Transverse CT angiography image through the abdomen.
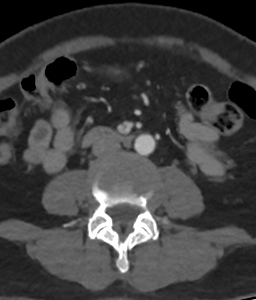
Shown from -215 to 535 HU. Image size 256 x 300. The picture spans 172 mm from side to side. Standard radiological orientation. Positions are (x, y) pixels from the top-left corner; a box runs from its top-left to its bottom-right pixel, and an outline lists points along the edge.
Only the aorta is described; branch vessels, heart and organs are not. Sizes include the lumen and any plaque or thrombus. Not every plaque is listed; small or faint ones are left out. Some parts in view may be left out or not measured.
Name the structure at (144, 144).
Contrast-filled lumen of the abdominal aorta.
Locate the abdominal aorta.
(135, 135)-(154, 154).
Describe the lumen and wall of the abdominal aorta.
Contrast-filled lumen: about 300 HU.
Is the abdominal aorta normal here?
Single lumen, without aneurysm or stenosis.
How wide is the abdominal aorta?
About 14 mm across.